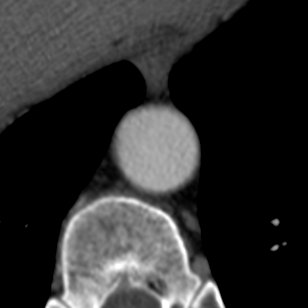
Transverse CT angiography image through the aorta.
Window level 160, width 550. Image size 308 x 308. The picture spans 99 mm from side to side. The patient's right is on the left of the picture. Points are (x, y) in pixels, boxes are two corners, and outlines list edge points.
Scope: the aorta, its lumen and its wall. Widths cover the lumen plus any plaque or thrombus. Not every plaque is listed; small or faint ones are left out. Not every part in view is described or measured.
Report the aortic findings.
Aorta outline (142, 110) (167, 110) (180, 117) (192, 131) (194, 163) (188, 176) (176, 186) (165, 190) (146, 188) (133, 180) (123, 167) (121, 129) (129, 117): no aneurysm, dissection or stenosis, 27 x 24 mm.